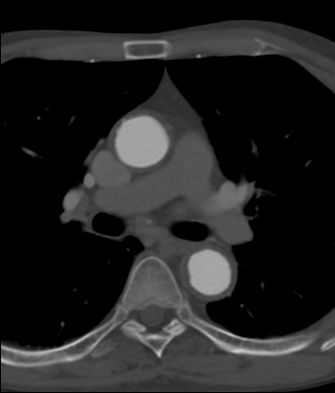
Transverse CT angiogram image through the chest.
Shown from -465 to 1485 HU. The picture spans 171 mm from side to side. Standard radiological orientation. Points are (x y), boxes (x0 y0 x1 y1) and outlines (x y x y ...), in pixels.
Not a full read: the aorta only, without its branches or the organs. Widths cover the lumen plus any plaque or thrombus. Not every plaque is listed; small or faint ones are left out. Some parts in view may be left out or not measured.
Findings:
Ascending aorta (109 110 172 171): single lumen, without aneurysm or stenosis, about 32 mm across. Lumen: (141 141). Non-calcified plaque or thrombus: (113 134), along the right wall; (162 120), on the left anterior side.
Descending aorta (182 245 236 296): no aneurysm, dissection or stenosis, measuring 29 by 26 mm. Lumen: outline (203 249 215 250 222 254 230 265 230 283 219 294 204 295 190 285 187 262 191 254). Non-calcified plaque or thrombus: (185 276), on the right side; (233 267), on the left side.
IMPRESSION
No aneurysm, dissection or stenosis here. Non-calcified plaque or thrombus.